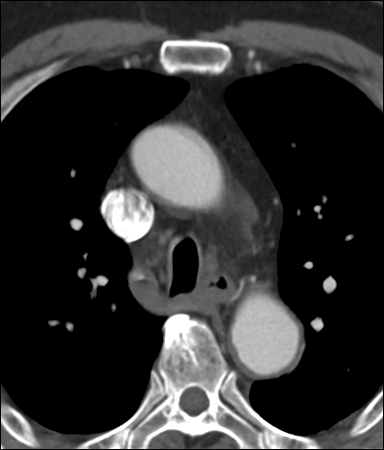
Axial CT angiography image of the chest.
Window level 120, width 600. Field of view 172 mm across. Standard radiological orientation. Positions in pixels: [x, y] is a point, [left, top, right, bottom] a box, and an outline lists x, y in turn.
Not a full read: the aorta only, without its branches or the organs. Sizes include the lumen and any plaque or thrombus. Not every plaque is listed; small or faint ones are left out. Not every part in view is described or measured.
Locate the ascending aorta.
[134, 128, 219, 204].
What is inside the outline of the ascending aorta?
Patent lumen: about 250 HU.
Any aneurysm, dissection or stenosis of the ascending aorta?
Single lumen, without aneurysm or stenosis.
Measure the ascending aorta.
Short axis about 30 mm (oblique cut).
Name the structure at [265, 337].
Patent lumen of the descending aorta.
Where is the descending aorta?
[233, 297, 297, 372].
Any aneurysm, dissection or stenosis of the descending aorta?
Single lumen, without aneurysm or stenosis.
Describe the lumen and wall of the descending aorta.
Patent lumen: near 260 HU.
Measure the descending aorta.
About 28 mm wide, cut at a slant.